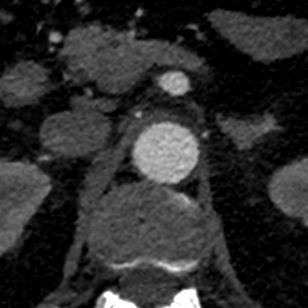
CT angiography of the aorta, axial slice.
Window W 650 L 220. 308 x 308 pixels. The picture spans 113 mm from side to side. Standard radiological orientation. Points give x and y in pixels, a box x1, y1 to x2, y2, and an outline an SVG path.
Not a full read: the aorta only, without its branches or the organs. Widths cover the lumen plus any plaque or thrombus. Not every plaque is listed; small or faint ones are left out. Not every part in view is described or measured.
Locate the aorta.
x1=134 y1=124 x2=197 y2=181.
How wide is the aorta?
Measuring 24 by 21 mm.
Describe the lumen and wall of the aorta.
Contrast-filled lumen: about 330 HU.
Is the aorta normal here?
Single lumen, without aneurysm or stenosis.